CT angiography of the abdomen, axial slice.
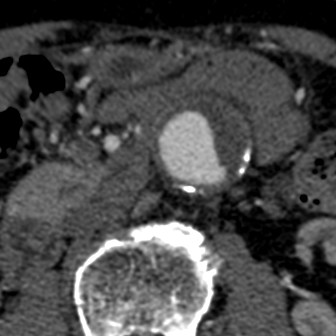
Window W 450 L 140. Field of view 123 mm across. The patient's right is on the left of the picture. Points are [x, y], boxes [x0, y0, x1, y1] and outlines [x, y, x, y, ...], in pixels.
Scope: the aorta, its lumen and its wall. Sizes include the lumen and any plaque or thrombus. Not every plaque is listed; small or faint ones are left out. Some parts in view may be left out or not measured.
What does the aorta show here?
Abdominal aorta: [155, 97, 251, 193]
- finding: aneurysmal
- size: 36 x 36 mm
- patent lumen: [187, 147], on the right side
- non-calcified plaque or thrombus: [175, 180], on the right posterior side; outline [196, 97, 218, 99, 234, 108, 251, 138, 240, 156, 238, 178, 214, 193, 197, 188, 225, 176, 206, 119, 184, 111, 161, 132, 157, 130, 172, 108], on the left anterior side
- calcified plaque: [190, 189], on the posterior side; [246, 157], along the left wall